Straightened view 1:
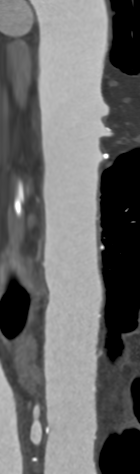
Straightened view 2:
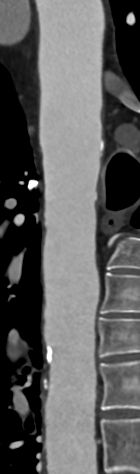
Straightened (curved planar) CT angiography reformats of the aorta in two planes at right angles.
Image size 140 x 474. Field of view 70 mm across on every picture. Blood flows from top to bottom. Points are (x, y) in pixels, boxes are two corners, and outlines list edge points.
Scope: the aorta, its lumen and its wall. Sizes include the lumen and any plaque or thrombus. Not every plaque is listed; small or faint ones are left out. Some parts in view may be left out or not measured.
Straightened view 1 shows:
Aorta from the ascending part to the descending thoracic part outline (30, 0) (103, 0) (106, 10) (99, 91) (108, 110) (100, 120) (107, 127) (97, 146) (103, 157) (109, 155) (97, 163) (94, 193) (101, 289) (93, 381) (92, 461) (96, 473) (45, 473) (49, 439) (44, 432) (48, 424) (46, 159) (39, 91) (41, 27): not aneurysmal, dissected or narrowed, greatest width here about 32 mm. Wall calcification: (47, 430); (105, 156).
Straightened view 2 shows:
Aorta from the ascending part to the descending thoracic part outline (36, 0) (100, 0) (103, 12) (99, 109) (103, 144) (93, 207) (98, 280) (92, 411) (96, 473) (44, 473) (48, 465) (43, 399) (48, 228) (43, 218) (46, 188) (39, 145) (41, 28): single lumen, without aneurysm or stenosis, up to about 31 mm wide on this picture. Wall calcification: (49, 356); (101, 145).
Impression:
No aneurysm, dissection or stenosis here. Atherosclerosis, with aortic wall calcification.